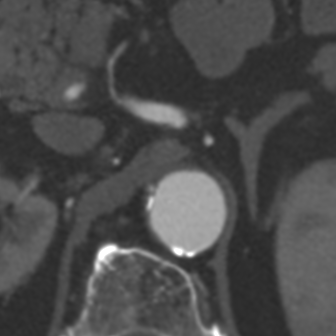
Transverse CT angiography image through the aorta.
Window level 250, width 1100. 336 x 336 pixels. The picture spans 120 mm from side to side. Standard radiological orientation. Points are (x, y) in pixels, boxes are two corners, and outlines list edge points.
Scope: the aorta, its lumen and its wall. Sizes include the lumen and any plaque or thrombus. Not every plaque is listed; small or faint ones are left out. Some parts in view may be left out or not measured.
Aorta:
Aorta (147, 170)-(226, 258): mildly dilated, 31 x 28 mm. Calcified plaque: (152, 200), along the right wall; (178, 251), on the posterior side.
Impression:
Mild dilatation of the aorta. Atherosclerosis, with aortic wall calcification.